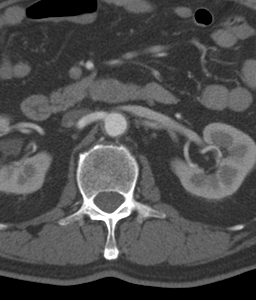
Axial CT angiogram image of the abdomen.
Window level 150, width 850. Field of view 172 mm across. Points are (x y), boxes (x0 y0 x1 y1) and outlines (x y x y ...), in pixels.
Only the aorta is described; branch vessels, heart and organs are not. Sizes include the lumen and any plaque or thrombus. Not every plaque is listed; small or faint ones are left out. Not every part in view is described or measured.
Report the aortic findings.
Abdominal aorta: (101 112 127 136)
- finding: not aneurysmal, dissected or narrowed
- size: about 18 mm across
- patent lumen: (115 125), near 330 HU